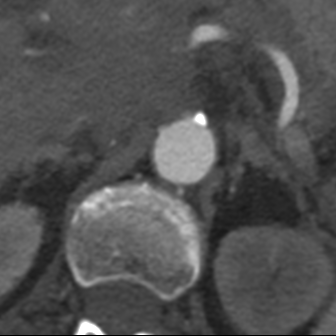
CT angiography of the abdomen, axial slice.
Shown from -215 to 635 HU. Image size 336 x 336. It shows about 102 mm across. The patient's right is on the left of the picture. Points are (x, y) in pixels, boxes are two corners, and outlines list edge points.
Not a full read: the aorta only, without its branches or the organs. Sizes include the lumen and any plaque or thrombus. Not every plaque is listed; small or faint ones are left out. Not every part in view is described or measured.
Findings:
Abdominal aorta (156, 116)-(214, 181): not aneurysmal, dissected or narrowed, measuring 21 by 18 mm. Contrast-filled lumen: near 350 HU. Wall calcification: (200, 118), along the left anterior wall.
Summary:
No aneurysm, dissection or stenosis here. Aortic wall calcification.